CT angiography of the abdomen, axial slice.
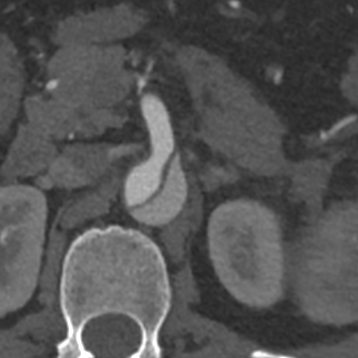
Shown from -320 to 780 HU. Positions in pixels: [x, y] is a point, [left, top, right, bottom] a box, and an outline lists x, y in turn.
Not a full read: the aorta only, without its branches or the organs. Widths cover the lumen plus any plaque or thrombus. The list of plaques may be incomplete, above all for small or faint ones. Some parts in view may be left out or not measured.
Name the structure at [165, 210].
False lumen of the abdominal aorta.
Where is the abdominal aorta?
Outline [155, 146, 172, 146, 184, 179, 184, 199, 181, 207, 167, 221, 146, 223, 136, 218, 127, 204, 125, 181, 132, 169, 150, 156].
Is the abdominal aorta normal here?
Dissected, with a true and a false lumen.
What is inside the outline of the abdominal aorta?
True lumen: [142, 182], on the right anterior side, about 410 HU. False lumen: [165, 210], on the left posterior side, about 270 HU.